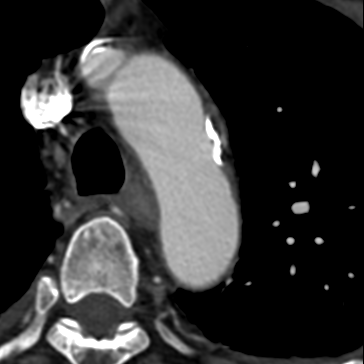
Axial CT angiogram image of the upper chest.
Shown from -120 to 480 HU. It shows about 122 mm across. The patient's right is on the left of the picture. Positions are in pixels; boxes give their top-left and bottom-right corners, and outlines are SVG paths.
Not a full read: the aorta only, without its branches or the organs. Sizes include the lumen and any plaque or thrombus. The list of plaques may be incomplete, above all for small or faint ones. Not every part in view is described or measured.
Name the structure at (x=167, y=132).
Lumen of the aortic arch.
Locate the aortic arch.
Outline M135 57L165 60L188 81L204 105L220 143V171L235 208V247L225 267L201 285L181 281L169 267L163 249L157 191L139 153L117 125L107 99V83L101 77V69L110 60Z.
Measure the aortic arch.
Seen along its length, about 28 mm in width.
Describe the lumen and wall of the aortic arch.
Lumen: about 290 HU. Calcified plaque: (x=210, y=131).
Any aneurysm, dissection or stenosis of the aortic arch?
Not aneurysmal, dissected or narrowed.